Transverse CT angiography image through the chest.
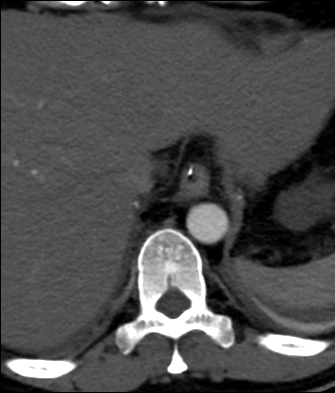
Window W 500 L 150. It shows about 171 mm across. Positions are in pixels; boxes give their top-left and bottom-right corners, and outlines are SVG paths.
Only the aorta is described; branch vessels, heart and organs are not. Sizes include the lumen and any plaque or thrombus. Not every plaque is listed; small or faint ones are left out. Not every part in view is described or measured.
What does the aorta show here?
Descending thoracic aorta: outline M203 204H213L224 213L227 220L226 229L215 240H200L187 227V219L191 211Z
- finding: unremarkable
- size: measuring 21 by 19 mm
- patent lumen: about 230 HU